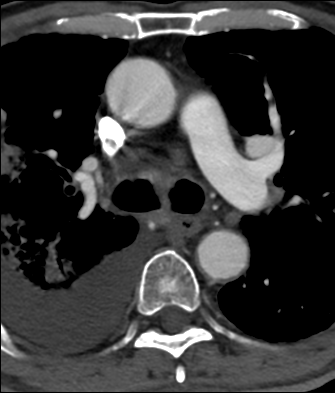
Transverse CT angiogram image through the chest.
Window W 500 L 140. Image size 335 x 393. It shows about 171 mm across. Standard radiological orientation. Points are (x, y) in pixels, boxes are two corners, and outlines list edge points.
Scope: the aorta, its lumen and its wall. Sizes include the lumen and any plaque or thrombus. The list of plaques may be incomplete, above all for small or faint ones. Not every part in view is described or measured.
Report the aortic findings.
[{"segment": "ascending aorta", "location": "outline (131, 60) (149, 60) (157, 64) (167, 75) (176, 91) (171, 110) (159, 122) (142, 125) (124, 120) (110, 106) (107, 94) (109, 80) (122, 63)", "finding": "not aneurysmal, dissected or narrowed", "size": "about 34 mm across"},
{"segment": "descending aorta", "location": "outline (222, 229) (237, 233) (244, 240) (248, 250) (243, 270) (236, 277) (225, 281) (209, 277) (200, 267) (198, 260) (199, 246) (211, 233)", "finding": "single lumen, without aneurysm or stenosis", "size": "about 26 mm across"}]